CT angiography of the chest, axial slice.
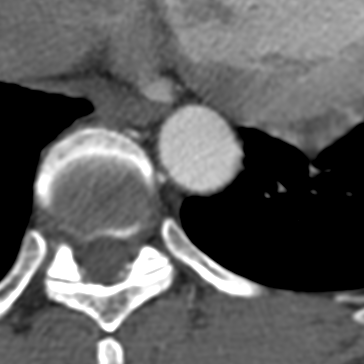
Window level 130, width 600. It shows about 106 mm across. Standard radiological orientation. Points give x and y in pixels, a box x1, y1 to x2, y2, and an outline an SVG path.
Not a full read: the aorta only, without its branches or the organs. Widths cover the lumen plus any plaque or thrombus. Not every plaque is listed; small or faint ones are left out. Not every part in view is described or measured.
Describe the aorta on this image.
Descending aorta x1=159 y1=106 x2=238 y2=190: single lumen, without aneurysm or stenosis, measuring 26 by 23 mm.